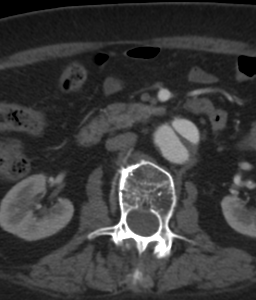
Transverse CT angiography image through the abdomen.
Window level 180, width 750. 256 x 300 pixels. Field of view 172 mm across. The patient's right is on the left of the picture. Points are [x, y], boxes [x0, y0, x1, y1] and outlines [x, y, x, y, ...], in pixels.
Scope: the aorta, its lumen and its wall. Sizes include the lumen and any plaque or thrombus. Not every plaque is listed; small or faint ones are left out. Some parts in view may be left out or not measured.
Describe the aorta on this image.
Abdominal aorta [155, 119, 198, 164]: dissection, with two lumens, about 30 mm across. True lumen: outline [176, 119, 186, 120, 194, 125, 198, 133, 198, 139, 195, 143, 175, 129, 172, 123], along the left anterior wall, about 280 HU. False lumen: outline [162, 126, 171, 128, 187, 151, 188, 155, 184, 161, 176, 162, 163, 155, 160, 147, 155, 141, 155, 133], along the right posterior wall, about 260 HU. Non-calcified plaque or thrombus: [191, 148], on the left posterior side, near 50 HU.